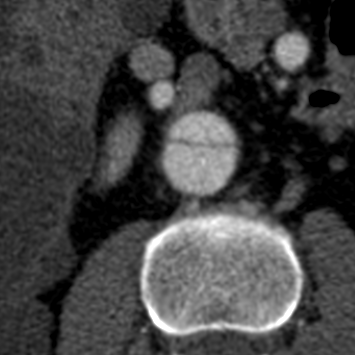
Axial CT angiography image of the abdomen.
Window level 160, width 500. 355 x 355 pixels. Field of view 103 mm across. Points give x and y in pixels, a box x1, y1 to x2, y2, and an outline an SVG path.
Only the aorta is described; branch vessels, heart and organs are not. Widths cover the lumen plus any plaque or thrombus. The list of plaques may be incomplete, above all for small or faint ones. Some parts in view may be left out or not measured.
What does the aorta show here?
Abdominal aorta: x1=165 y1=114 x2=233 y2=191
- finding: dissection
- size: measuring 24 by 20 mm
- true lumen: outline M189 114H214L229 127L231 141L202 143L172 138V126Z, along the anterior wall, near 240 HU
- false lumen: (x=197, y=169), along the posterior wall, near 230 HU